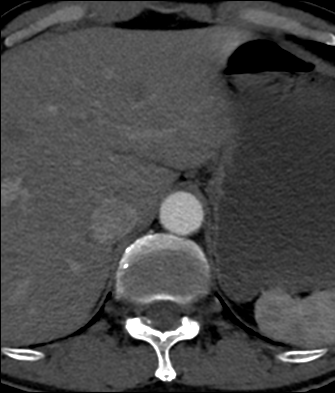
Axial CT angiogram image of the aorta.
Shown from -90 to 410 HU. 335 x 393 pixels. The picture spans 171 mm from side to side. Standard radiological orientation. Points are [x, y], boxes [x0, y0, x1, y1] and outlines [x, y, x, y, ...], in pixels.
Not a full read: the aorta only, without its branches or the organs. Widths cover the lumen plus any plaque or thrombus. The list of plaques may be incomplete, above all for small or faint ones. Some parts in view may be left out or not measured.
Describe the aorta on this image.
Aorta [160, 191, 202, 235]: not aneurysmal, dissected or narrowed, diameter about 23 mm.